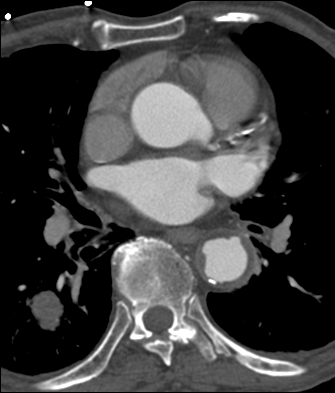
Axial CT angiogram image of the chest.
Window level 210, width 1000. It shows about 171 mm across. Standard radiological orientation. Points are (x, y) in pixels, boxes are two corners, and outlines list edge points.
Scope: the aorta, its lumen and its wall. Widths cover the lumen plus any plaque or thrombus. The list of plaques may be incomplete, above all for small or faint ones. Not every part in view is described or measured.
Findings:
Descending aorta (199, 233)-(252, 286): single lumen, without aneurysm or stenosis, measuring 28 by 28 mm. Patent lumen: outline (231, 237) (237, 237) (245, 251) (247, 256) (245, 268) (236, 278) (218, 282) (208, 277) (204, 271) (206, 255) (203, 252) (203, 246) (207, 241) (217, 238) (229, 240). Non-calcified plaque or thrombus: (202, 260), on the right side; outline (218, 233) (231, 233) (232, 236) (229, 239) (211, 238), on the anterior side; outline (241, 238) (248, 244) (252, 253) (251, 270) (242, 281) (231, 286) (222, 286) (221, 283) (236, 279) (246, 268) (248, 256) (241, 244), along the left wall. Wall calcification: (212, 281), on the right posterior side.
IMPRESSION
No aneurysm, dissection or stenosis here. Calcified and non-calcified wall material.